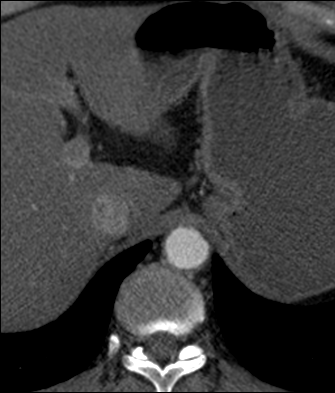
Axial CT angiogram image of the aorta.
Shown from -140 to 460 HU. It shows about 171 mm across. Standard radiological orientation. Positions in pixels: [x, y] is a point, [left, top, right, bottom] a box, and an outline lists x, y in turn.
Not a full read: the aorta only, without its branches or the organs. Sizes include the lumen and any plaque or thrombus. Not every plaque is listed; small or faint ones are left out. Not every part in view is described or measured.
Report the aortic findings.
[{"segment": "aorta", "location": "[166, 228, 207, 268]", "finding": "no aneurysm, dissection or stenosis", "size": "about 21 mm across"}]